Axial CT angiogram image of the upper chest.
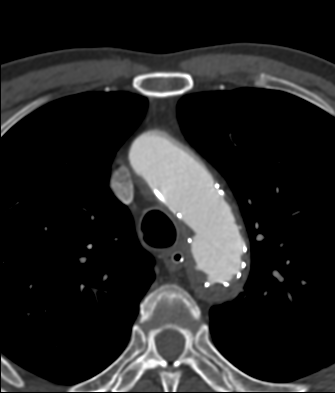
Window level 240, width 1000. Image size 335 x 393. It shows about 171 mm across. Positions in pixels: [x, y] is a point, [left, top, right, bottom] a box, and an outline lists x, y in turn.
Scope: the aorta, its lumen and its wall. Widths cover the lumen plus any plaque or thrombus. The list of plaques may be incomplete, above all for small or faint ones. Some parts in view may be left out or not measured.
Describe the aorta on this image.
Aortic arch outline [151, 130, 163, 131, 188, 148, 205, 165, 211, 174, 211, 185, 231, 207, 233, 228, 241, 247, 248, 253, 248, 273, 240, 290, 227, 299, 208, 300, 191, 288, 185, 275, 182, 252, 185, 233, 182, 216, 163, 193, 154, 192, 131, 167, 128, 160, 131, 144]: partly dissected, cut lengthwise, about 32 mm wide. True lumen: near 470 HU. False lumen: outline [186, 229, 194, 233, 185, 239, 194, 269, 206, 275, 205, 287, 215, 283, 228, 287, 232, 279, 239, 279, 241, 270, 248, 267, 245, 281, 235, 295, 224, 300, 208, 300, 191, 288, 185, 275, 182, 252]; [245, 257]. A stent is in place; its struts show as bright spots around the lumen.